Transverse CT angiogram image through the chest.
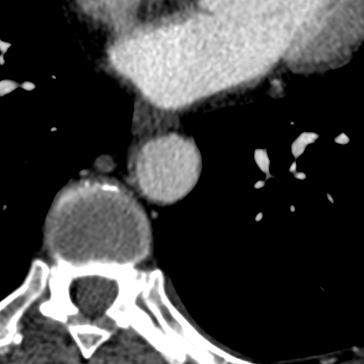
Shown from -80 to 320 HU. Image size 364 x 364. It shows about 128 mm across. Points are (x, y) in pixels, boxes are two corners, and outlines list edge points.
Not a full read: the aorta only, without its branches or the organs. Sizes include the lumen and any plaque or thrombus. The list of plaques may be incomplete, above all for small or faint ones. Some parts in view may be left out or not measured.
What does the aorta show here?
Descending aorta (127, 131)-(199, 201): not aneurysmal, dissected or narrowed, measuring 26 by 24 mm. Non-calcified wall material: (138, 144), on the right anterior side.